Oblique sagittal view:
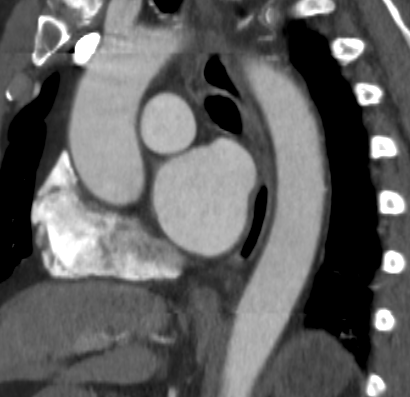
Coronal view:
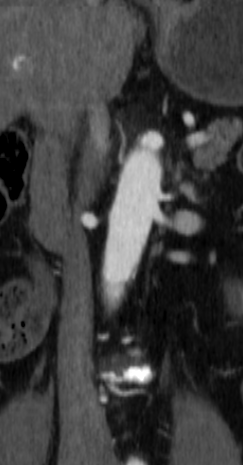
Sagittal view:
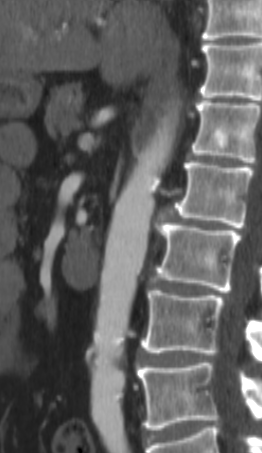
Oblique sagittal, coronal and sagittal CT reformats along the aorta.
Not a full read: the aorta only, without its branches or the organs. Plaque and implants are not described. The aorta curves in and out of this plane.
IMPRESSION
Arterial phase. The aortic blood measures about 370 HU. No aneurysm or dissection; normal aorta or age-related change in a patient over 70.